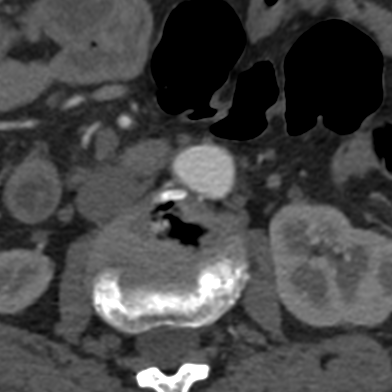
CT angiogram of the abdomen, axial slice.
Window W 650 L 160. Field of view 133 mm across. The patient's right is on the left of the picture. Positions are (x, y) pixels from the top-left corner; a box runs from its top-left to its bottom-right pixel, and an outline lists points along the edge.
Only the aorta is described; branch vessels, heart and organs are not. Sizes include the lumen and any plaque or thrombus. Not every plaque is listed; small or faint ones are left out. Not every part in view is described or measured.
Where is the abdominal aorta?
(174, 144)-(233, 197).
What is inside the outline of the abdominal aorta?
Contrast-filled lumen: about 260 HU.
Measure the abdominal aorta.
About 17 mm wide, cut at a slant.
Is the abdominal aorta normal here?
Not aneurysmal, dissected or narrowed.